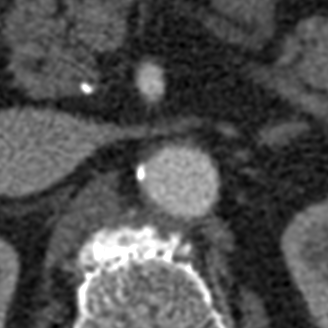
CT angiography of the abdomen, axial slice.
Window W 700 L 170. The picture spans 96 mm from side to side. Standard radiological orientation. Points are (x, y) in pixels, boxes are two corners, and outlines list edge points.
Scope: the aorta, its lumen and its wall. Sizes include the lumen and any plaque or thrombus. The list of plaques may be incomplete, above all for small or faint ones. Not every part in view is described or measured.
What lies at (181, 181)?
Patent lumen of the abdominal aorta.
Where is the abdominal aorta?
Outline (165, 143) (198, 147) (217, 170) (213, 203) (189, 222) (161, 220) (138, 194) (140, 164).
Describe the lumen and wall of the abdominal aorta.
Patent lumen: outline (166, 147) (184, 147) (208, 157) (217, 187) (201, 215) (173, 215) (157, 204) (143, 185) (145, 163), near 260 HU. Non-calcified wall material: outline (140, 185) (157, 205) (173, 216) (184, 216) (185, 222) (166, 222) (156, 217) (142, 203), on the right posterior side. Calcified plaque: (140, 174), along the right wall.
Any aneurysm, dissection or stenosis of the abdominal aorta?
Not aneurysmal, dissected or narrowed.
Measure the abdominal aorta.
Diameter about 24 mm.